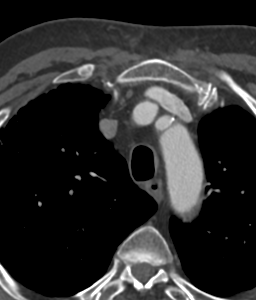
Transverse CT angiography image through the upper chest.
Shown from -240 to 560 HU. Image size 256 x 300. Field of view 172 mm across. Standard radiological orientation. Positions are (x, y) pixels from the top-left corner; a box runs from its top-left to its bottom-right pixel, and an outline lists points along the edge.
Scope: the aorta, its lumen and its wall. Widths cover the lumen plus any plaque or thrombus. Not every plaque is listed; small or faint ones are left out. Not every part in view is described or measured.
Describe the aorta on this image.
[{"segment": "aortic arch", "location": "(158, 118)-(202, 211)", "finding": "not aneurysmal, dissected or narrowed", "size": "seen along its length, about 23 mm in width", "patent lumen": "about 310 HU"}]